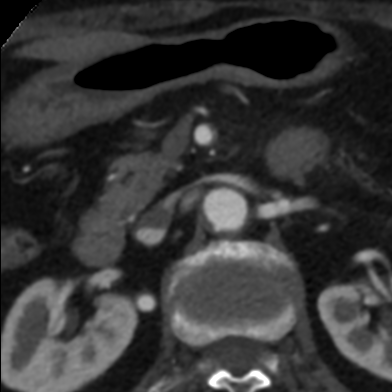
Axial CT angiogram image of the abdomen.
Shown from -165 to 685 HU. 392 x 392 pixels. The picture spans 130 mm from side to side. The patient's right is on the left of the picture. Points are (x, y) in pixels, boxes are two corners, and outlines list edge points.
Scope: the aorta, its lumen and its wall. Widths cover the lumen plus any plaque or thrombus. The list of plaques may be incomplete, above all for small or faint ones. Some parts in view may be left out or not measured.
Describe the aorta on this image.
Abdominal aorta (199, 183)-(249, 233): no aneurysm, dissection or stenosis, 18 x 17 mm. Contrast-filled lumen: outline (222, 187) (236, 191) (245, 200) (244, 205) (232, 198) (225, 201) (235, 214) (243, 217) (238, 229) (216, 229) (203, 210) (205, 196), about 410 HU.